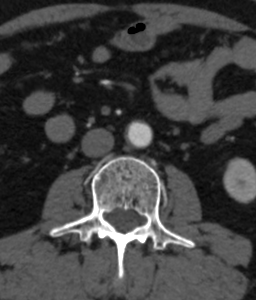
Axial CT angiography image of the abdomen.
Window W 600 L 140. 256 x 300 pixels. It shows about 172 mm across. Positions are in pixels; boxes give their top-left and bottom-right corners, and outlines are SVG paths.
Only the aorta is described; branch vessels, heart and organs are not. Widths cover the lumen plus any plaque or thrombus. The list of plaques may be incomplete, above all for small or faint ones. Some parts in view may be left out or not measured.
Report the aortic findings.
Abdominal aorta outline M133 124H142L149 129L150 137L146 144L137 145L130 139L129 131Z: single lumen, without aneurysm or stenosis, 16 x 14 mm. Lumen: near 260 HU.